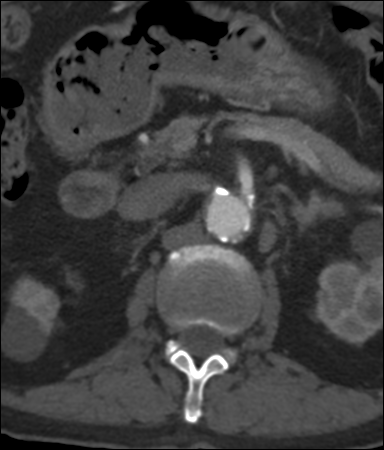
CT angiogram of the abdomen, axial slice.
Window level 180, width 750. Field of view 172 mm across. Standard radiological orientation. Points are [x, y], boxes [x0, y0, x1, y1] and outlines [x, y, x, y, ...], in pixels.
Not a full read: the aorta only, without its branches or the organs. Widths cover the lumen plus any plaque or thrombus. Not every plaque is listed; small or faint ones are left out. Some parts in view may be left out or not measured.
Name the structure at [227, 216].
Contrast-filled lumen of the abdominal aorta.
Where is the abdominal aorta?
[206, 189, 254, 243].
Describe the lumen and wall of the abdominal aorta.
Contrast-filled lumen: about 300 HU. Calcified plaque: [222, 191], along the anterior wall; [224, 239], along the posterior wall; [251, 197], along the left anterior wall.
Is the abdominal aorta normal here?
Single lumen, without aneurysm or stenosis.
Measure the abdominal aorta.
Short axis about 21 mm (oblique cut).